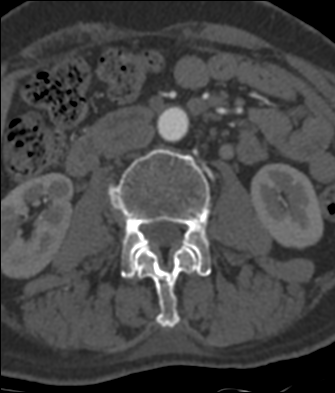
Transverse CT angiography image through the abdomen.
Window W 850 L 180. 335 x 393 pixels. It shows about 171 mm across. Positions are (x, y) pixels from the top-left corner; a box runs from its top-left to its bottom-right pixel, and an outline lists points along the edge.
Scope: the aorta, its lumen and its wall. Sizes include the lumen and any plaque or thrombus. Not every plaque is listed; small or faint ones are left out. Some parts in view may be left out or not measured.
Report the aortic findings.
Abdominal aorta (159, 109)-(186, 139): no aneurysm, dissection or stenosis, measuring 17 by 14 mm. Lumen: about 330 HU.